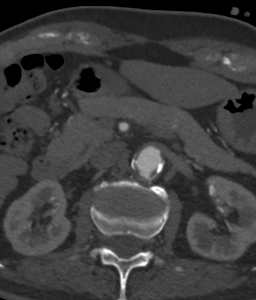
Transverse CT angiography image through the abdomen.
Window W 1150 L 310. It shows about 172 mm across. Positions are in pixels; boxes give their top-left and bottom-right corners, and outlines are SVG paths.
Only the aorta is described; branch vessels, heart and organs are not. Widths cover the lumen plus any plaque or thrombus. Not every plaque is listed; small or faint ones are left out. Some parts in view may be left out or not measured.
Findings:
Abdominal aorta x1=129 y1=146 x2=164 y2=181: no aneurysm, dissection or stenosis, 25 x 22 mm. Lumen: outline M148 146L154 147L155 152L160 155L163 163L159 162L157 168L150 173L148 178H146L139 173L137 167L139 164L138 156L140 152Z, about 430 HU. Non-calcified wall material: outline M131 167L134 171L137 170L138 173L147 180L143 181L137 179L131 173Z, on the right posterior side, about 50 HU.
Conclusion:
No aneurysm, dissection or stenosis here. Non-calcified plaque or thrombus.